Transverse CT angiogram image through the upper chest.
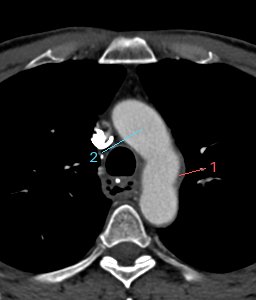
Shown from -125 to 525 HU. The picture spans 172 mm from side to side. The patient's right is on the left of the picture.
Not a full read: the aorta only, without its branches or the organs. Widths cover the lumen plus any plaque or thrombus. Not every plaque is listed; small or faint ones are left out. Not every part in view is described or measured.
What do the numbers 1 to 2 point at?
1. Non-calcified wall material in the aortic arch.
2. Contrast-filled lumen of the aortic arch.
No dissection or stenosis here.